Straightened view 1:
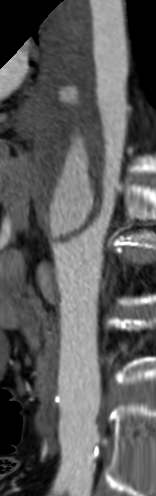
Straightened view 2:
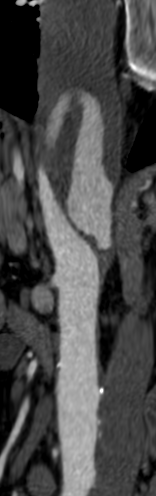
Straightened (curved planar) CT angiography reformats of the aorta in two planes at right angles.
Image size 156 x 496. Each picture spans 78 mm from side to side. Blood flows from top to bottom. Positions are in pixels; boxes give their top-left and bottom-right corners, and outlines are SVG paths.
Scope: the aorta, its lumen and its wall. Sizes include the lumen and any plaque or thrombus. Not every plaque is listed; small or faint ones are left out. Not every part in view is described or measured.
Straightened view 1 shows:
[{"segment": "aorta from the descending thoracic part to the abdominal part", "location": "outline M64 0H124L121 7L126 8L121 14L127 71L118 189L103 234L97 273L53 263L50 206L34 155L39 149L35 140L40 118L35 114L41 109L43 89L39 83L46 63L41 55V24Z", "finding": "dissection, with two lumens", "size": "up to about 43 mm wide on this picture", "true lumen": "(x=111, y=78)", "false lumen": "outline M69 87L73 88L76 94L74 99L67 100L62 98L61 92H66Z; outline M78 138L81 139L85 152V172L92 195V204L85 219L77 228L53 236L50 206L54 202L55 191L64 174L68 155Z", "non-calcified plaque or thrombus": "(x=68, y=45)"},
{"segment": "abdominal aorta", "location": "outline M58 265L100 275L95 304V344L99 372L97 413L102 415L101 425L104 427L98 433L89 495H69L55 486L62 464L60 406L54 403L59 389L61 348Z", "finding": "not aneurysmal, dissected or narrowed", "size": "up to about 21 mm wide on this picture", "non-calcified plaque or thrombus": "outline M97 415L101 416L103 427L101 432L97 431L95 423Z, about 50 HU", "calcified plaque": "(x=57, y=399); (x=96, y=451)"}]
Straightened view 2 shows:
[{"segment": "aorta from the descending thoracic part to the abdominal part", "location": "outline M48 0H108L113 7L109 72L120 118L119 178L108 207L111 253L97 272L56 269L45 206L37 200L44 163L37 157L35 114L43 108L41 13Z", "finding": "dissection, with two lumens", "size": "up to about 40 mm wide on this picture", "true lumen": "(x=76, y=252)", "false lumen": "(x=58, y=110); (x=90, y=199)", "non-calcified plaque or thrombus": "(x=77, y=48)"},
{"segment": "abdominal aorta", "location": "outline M68 268L69 271H95L99 280L94 307V356L96 382L104 391L95 411L99 416L101 435L93 444L94 481L86 495H62L63 456L57 418L62 331L58 308L60 290L53 277L56 270Z", "finding": "no aneurysm, dissection or stenosis", "size": "greatest width here about 20 mm", "calcified plaque": "(x=101, y=390)"}]
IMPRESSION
Dissection of the descending thoracic aorta and abdominal aorta. Calcified plaque and non-calcified plaque or thrombus.